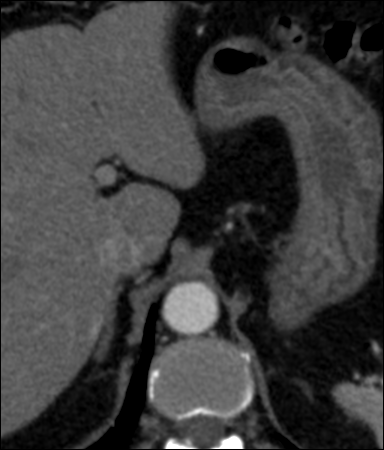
Transverse CT angiogram image through the aorta.
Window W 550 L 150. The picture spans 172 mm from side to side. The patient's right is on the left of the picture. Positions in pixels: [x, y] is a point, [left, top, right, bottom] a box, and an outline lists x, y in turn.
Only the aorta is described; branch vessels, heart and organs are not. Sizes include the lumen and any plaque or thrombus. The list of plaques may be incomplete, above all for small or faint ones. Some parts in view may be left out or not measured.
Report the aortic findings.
Aorta [164, 282, 216, 333]: no aneurysm, dissection or stenosis, about 24 mm across.